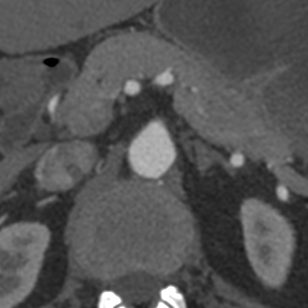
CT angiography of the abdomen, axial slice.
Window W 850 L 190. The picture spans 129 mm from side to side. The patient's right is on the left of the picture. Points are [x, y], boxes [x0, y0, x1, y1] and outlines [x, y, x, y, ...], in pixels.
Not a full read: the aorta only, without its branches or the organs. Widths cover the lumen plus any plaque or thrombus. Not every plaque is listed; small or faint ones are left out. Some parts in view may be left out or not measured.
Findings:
Abdominal aorta outline [143, 130, 163, 130, 172, 142, 172, 163, 158, 177, 143, 176, 131, 166, 130, 146]: not aneurysmal, dissected or narrowed, measuring 21 by 18 mm.
Impression:
No aneurysm, dissection or stenosis here.